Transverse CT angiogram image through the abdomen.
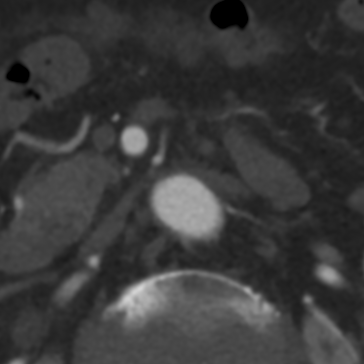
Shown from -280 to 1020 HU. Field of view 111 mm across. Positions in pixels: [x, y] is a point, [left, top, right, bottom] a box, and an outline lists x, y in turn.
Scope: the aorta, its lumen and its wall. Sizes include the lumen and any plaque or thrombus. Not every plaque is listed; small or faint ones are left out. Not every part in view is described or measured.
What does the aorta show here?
Abdominal aorta [152, 174, 221, 239]: single lumen, without aneurysm or stenosis, short axis about 18 mm (oblique cut). Lumen: near 550 HU.